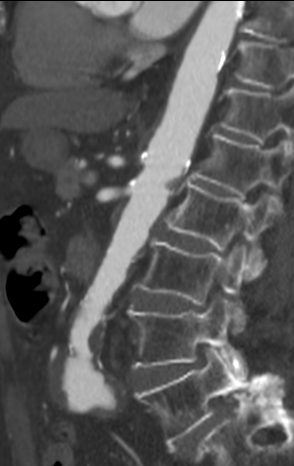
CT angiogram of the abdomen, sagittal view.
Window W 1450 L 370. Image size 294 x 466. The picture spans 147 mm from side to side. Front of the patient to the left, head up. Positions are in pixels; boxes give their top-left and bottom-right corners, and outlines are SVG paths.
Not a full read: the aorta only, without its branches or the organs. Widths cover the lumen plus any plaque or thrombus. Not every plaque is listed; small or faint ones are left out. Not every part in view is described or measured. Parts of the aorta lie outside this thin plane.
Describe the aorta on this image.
Aorta from the descending thoracic part to the abdominal part outline M211 1H244V9L189 166L135 253L137 258L129 265L134 269L117 287L118 294L84 297L130 198L124 186L144 167L135 158L148 147L154 118L166 111L171 83Z: single lumen, without aneurysm or stenosis, up to about 23 mm wide on this picture. Non-calcified wall material: outline M159 113L162 114L161 121L151 134L154 118Z, near 100 HU. Wall calcification: (x=132, y=183); (x=144, y=155); (x=188, y=163); (x=222, y=59); (x=239, y=13).
Abdominal aorta x1=47 y1=295 x2=123 y2=414: aneurysmal, only partly in this plane. Contrast-filled lumen: outline M93 295L112 296L108 304L98 305L100 319L91 330L87 344L92 353V368L102 373L115 402L110 409L93 406L87 411H73L63 389L65 363L76 354L75 343L69 338L81 303Z, about 660 HU. Non-calcified wall material: (x=56, y=371); (x=94, y=338); (x=114, y=386).